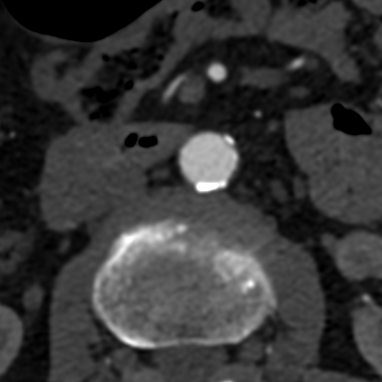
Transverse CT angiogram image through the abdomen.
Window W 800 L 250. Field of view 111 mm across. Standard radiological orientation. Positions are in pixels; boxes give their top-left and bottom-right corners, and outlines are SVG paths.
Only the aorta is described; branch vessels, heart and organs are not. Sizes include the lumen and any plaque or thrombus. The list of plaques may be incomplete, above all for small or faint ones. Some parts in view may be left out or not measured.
FINDINGS
Abdominal aorta x1=181 y1=135 x2=237 y2=194: single lumen, without aneurysm or stenosis, about 17 mm across. Lumen: (x=205, y=158), near 400 HU. Calcified plaque: (x=206, y=187), along the posterior wall.
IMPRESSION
No aneurysm, dissection or stenosis here. Atherosclerosis, with aortic wall calcification.